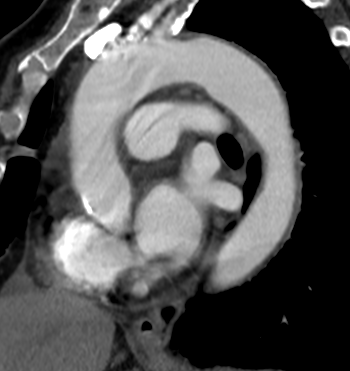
Oblique sagittal (candy-cane) CT angiography reformat of the thoracic aorta.
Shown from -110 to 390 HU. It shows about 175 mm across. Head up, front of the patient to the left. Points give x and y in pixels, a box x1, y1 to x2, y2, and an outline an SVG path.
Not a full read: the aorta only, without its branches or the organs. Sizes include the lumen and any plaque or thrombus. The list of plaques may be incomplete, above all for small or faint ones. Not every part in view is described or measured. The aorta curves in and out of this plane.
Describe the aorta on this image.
Aorta from the ascending part to the descending thoracic part x1=72 y1=33 x2=302 y2=295: not aneurysmal, dissected or narrowed, up to about 29 mm wide on this picture. Non-calcified plaque or thrombus: (x=214, y=287); (x=275, y=81).